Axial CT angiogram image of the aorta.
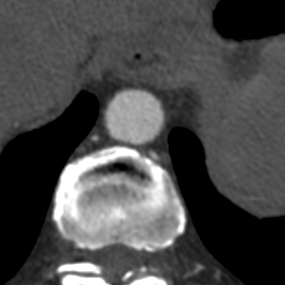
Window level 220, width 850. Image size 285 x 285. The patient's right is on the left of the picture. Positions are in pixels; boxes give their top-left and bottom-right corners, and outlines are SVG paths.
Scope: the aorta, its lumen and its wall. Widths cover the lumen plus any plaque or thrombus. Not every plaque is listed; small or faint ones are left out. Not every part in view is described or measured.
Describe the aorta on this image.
[{"segment": "aorta", "location": "x1=107 y1=92 x2=161 y2=144", "finding": "single lumen, without aneurysm or stenosis", "contrast-filled lumen": "near 350 HU"}]